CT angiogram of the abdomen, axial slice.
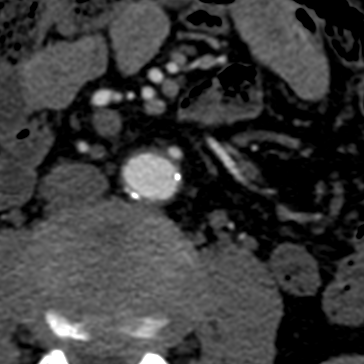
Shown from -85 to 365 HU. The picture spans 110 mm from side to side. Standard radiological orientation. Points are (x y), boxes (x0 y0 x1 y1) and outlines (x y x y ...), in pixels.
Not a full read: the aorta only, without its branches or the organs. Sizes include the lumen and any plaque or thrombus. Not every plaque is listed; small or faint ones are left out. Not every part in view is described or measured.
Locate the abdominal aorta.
Outline (139 151 165 153 180 171 176 194 167 203 144 205 124 189 124 166).
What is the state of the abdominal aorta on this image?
No aneurysm, dissection or stenosis.
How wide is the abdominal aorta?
18 x 17 mm.
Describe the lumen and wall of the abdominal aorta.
Contrast-filled lumen: (150 176), near 230 HU. Wall calcification: (134 195), on the right posterior side; (177 176), along the left wall.